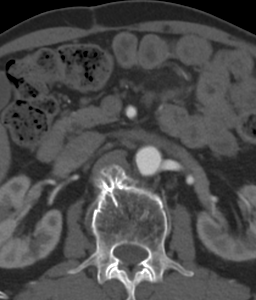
Axial CT angiography image of the abdomen.
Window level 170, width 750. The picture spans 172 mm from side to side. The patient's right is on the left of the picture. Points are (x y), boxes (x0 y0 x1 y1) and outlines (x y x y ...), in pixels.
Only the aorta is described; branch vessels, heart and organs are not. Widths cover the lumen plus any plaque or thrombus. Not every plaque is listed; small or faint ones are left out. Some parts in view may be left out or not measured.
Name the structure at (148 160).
Lumen of the abdominal aorta.
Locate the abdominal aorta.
Outline (145 147 154 147 160 155 161 166 151 174 142 174 136 162 136 154).
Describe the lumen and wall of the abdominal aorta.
Lumen: about 340 HU.
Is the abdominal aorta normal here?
No aneurysm, dissection or stenosis.
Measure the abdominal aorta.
About 18 mm across.